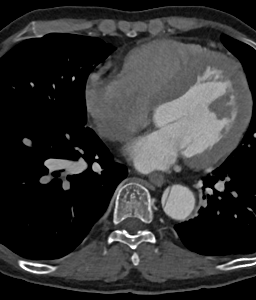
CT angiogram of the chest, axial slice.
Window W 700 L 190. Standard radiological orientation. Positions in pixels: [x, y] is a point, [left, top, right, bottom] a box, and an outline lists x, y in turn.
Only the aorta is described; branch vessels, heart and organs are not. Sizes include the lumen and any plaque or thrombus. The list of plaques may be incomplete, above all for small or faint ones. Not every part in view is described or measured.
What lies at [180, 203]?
False lumen of the descending thoracic aorta.
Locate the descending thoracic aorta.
[161, 184, 194, 220].
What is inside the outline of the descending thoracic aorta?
True lumen: outline [168, 186, 169, 189, 167, 198, 163, 208, 161, 198, 163, 192], on the right side. False lumen: [180, 203], about 300 HU.
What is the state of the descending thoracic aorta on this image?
Dissection.